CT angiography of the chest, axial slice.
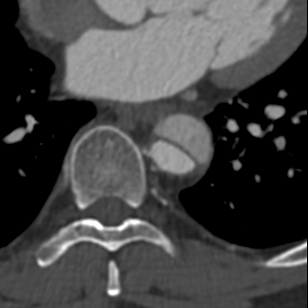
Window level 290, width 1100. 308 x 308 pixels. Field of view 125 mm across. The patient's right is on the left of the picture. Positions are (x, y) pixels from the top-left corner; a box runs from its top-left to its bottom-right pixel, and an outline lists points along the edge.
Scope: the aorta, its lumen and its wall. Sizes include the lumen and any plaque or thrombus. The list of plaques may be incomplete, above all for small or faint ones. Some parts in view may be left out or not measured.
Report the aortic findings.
Descending aorta: outline (170, 115) (187, 115) (200, 121) (210, 140) (208, 158) (186, 173) (161, 170) (150, 156) (150, 148) (157, 137) (157, 124)
- finding: dissection, with two lumens
- size: diameter about 24 mm
- true lumen: (171, 159), along the right posterior wall, near 420 HU
- false lumen: (187, 132), along the left anterior wall, near 300 HU